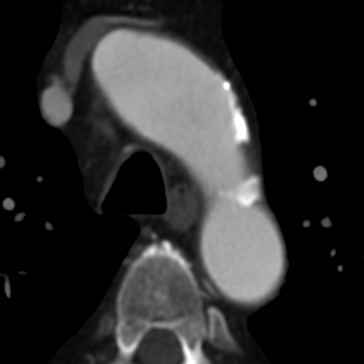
Axial CT angiography image of the upper chest.
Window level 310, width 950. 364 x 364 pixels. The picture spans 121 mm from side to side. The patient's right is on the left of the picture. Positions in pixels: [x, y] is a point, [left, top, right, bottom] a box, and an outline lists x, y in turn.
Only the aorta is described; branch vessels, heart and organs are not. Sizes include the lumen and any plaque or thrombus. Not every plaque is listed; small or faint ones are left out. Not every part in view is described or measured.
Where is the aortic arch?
Outline [112, 33, 173, 43, 229, 83, 247, 125, 247, 138, 237, 150, 241, 168, 257, 178, 253, 208, 265, 216, 280, 245, 280, 273, 263, 296, 233, 298, 210, 273, 204, 259, 204, 228, 216, 196, 181, 153, 144, 134, 115, 105, 95, 69, 97, 48].
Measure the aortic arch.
Seen along its length, about 30 mm in width.
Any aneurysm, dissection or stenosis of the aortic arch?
Single lumen, without aneurysm or stenosis.
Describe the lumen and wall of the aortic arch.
Lumen: near 430 HU. Wall calcification: [240, 124]; [245, 201].